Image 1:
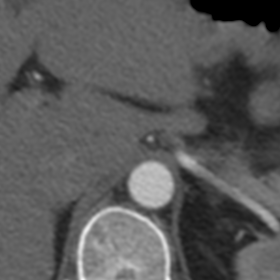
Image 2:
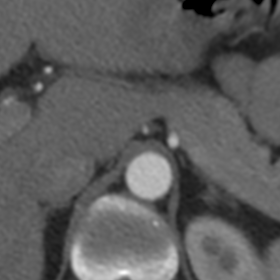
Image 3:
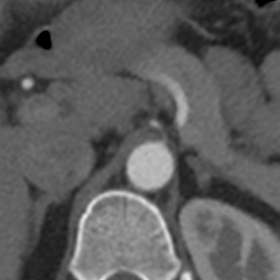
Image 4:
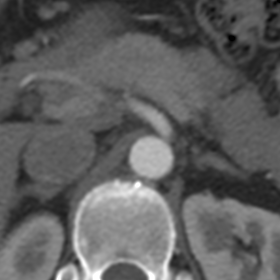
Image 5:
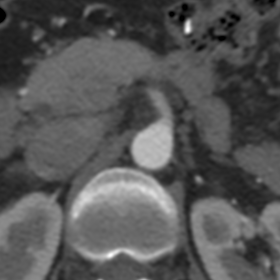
Axial CT angiography series of the aorta from top to bottom.
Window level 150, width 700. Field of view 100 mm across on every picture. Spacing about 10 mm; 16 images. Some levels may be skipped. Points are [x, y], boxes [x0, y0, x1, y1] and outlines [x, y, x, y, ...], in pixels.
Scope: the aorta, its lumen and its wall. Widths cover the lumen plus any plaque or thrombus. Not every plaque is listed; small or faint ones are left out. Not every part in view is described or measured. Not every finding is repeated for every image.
Image 1. Aorta outline [144, 163, 160, 163, 170, 175, 170, 196, 160, 206, 142, 204, 130, 189, 132, 173]: unremarkable, diameter about 15 mm.
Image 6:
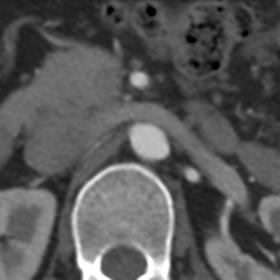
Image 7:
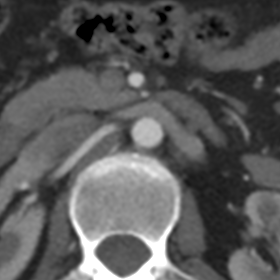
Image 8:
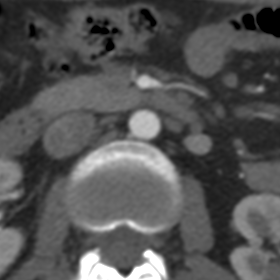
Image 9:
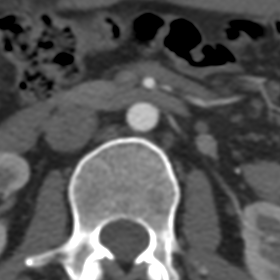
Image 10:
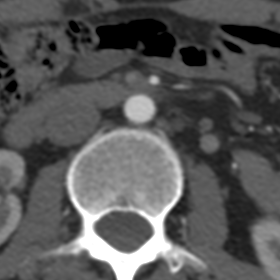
Image 8. Abdominal aorta outline [139, 111, 147, 111, 157, 119, 157, 132, 153, 136, 135, 136, 132, 132, 132, 117]: unremarkable, measuring 10 by 9 mm.
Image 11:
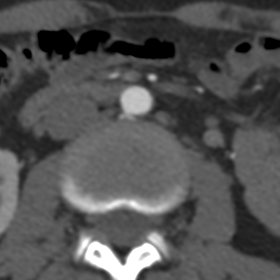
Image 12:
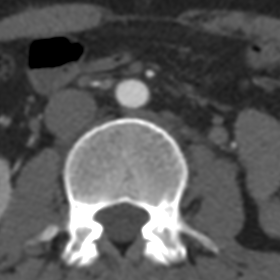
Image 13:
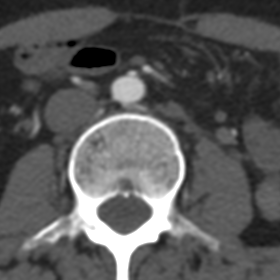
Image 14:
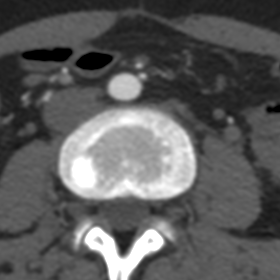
Image 11. Abdominal aorta outline [129, 88, 143, 88, 147, 92, 149, 106, 143, 112, 128, 114, 124, 110, 122, 94]: normal, measuring 10 by 10 mm.
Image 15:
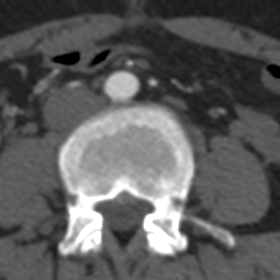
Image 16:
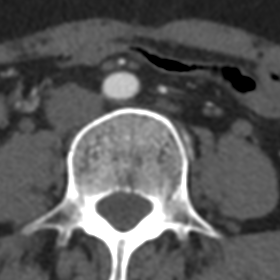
Image 15. Abdominal aorta outline [119, 73, 126, 73, 134, 81, 134, 89, 128, 95, 113, 95, 109, 91, 109, 79]: unremarkable, 10 x 8 mm.
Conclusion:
Normal aorta on these images.